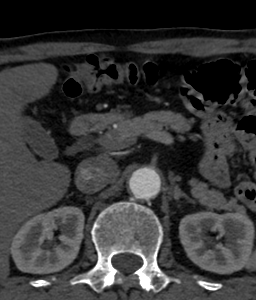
Axial CT angiogram image of the abdomen.
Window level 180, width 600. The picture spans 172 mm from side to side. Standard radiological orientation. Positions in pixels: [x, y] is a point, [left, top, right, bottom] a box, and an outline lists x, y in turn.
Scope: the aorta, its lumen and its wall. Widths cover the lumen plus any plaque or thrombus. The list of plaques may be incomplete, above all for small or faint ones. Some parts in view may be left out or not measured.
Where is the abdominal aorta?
Outline [144, 167, 152, 167, 155, 170, 160, 179, 160, 187, 153, 197, 149, 199, 138, 199, 130, 193, 128, 189, 128, 179, 134, 171].
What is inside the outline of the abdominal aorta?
Contrast-filled lumen: near 280 HU.
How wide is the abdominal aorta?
Measuring 23 by 22 mm.
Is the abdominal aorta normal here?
No aneurysm, dissection or stenosis.